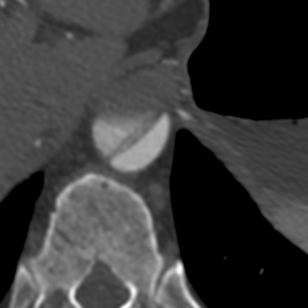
CT angiography of the aorta, axial slice.
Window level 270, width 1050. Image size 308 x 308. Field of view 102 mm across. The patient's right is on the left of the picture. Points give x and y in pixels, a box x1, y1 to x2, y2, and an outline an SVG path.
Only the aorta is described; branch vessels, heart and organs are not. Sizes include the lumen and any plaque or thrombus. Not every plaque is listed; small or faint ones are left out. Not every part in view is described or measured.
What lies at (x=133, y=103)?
Non-calcified plaque or thrombus in the aorta.
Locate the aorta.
x1=94 y1=83 x2=167 y2=171.
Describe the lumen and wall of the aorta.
True lumen: outline M163 115L167 116V135L159 153L135 171L118 169L112 157L125 145L135 144Z, along the left posterior wall. False lumen: (x=109, y=136), on the right posterior side, near 370 HU. Non-calcified plaque or thrombus: (x=133, y=103), along the anterior wall, about 70 HU.
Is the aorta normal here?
Dissection.
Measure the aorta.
30 x 24 mm.